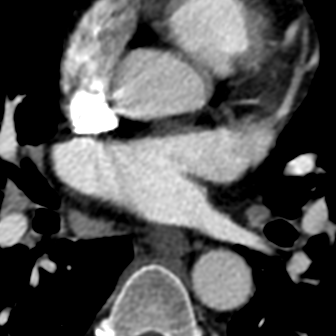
CT angiography of the chest, axial slice.
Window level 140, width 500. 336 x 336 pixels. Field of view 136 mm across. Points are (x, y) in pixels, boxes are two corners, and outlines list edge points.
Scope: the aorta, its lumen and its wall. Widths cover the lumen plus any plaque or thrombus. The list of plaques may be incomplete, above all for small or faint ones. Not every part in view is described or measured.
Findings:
Proximal ascending aorta (119, 51)-(202, 114): unremarkable, short axis about 26 mm (oblique cut). Lumen: near 230 HU.
Descending thoracic aorta (193, 253)-(249, 306): normal, measuring 24 by 22 mm. Lumen: about 220 HU.
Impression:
Normal aorta here.